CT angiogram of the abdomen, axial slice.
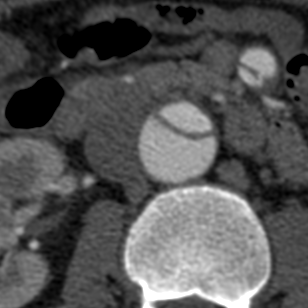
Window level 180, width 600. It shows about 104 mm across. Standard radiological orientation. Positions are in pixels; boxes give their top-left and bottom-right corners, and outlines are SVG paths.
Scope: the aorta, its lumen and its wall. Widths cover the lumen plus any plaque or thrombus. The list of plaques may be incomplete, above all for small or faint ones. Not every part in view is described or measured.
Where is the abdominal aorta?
Outline M171 104L194 106L210 122L214 138V152L208 164L199 173L182 180L156 177L141 158L143 127Z.
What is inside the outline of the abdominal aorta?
True lumen: outline M171 104L194 106L210 122V128L186 131L174 125L161 114Z, on the anterior side. False lumen: outline M150 120L156 126L194 142L213 138L214 152L208 164L199 173L182 180L156 177L141 158V133Z, on the posterior side, about 260 HU.
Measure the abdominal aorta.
About 26 mm across.
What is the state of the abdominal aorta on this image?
Dissected, with a true and a false lumen.